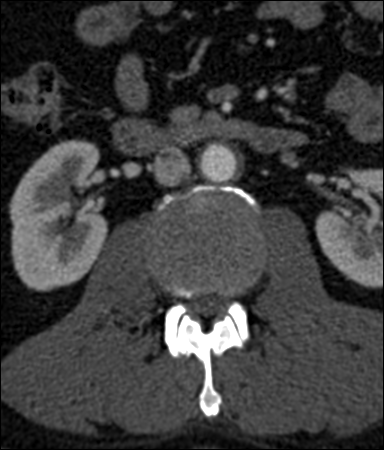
Transverse CT angiogram image through the abdomen.
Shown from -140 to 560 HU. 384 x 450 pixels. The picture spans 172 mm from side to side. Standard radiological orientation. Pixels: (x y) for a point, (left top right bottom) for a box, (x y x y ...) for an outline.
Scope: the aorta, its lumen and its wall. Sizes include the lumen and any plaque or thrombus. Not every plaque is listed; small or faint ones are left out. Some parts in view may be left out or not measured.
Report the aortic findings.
Abdominal aorta: outline (214 143 230 143 240 153 240 169 230 179 221 182 208 180 198 170 198 155 204 147)
- finding: thickened wall, lumen only mildly narrowed
- size: about 19 mm across
- lumen: (218 163), taking 75% of the vessel's area
- non-calcified plaque or thrombus: (233 150), along the left anterior wall